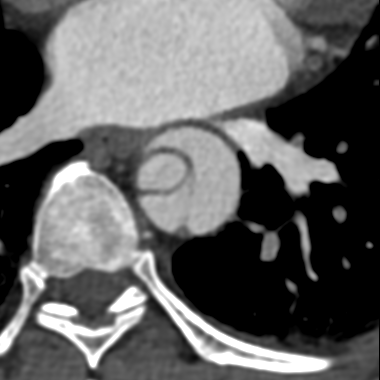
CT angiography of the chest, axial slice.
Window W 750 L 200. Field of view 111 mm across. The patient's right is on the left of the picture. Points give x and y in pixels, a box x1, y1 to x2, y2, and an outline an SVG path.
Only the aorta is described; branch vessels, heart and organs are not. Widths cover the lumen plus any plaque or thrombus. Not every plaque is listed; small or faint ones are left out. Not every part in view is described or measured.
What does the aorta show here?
[{"segment": "descending aorta", "location": "outline M180 128H195L217 137L232 152L239 170L232 211L203 233L162 228L141 205L138 172L150 156V144L159 135Z", "finding": "dissection", "size": "31 x 30 mm", "true lumen": "outline M160 153L175 155L183 162V180L169 189L139 187L141 167Z, on the right side", "false lumen": "(x=207, y=197), about 330 HU"}]